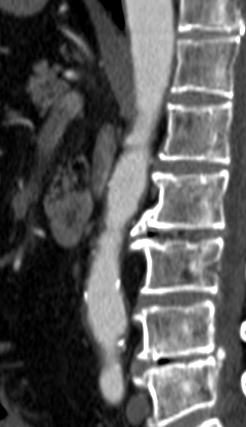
CT angiogram of the abdomen, sagittal view.
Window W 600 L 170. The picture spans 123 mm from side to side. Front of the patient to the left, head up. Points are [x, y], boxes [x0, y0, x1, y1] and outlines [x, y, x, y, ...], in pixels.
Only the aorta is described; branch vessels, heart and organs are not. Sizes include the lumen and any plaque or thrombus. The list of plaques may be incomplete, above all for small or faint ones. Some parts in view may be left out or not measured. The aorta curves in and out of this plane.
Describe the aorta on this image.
Aorta from the descending thoracic part to the abdominal part: outline [124, 0, 170, 0, 174, 51, 147, 144, 147, 189, 138, 211, 124, 227, 118, 250, 119, 288, 129, 320, 118, 360, 123, 367, 122, 381, 104, 381, 99, 355, 88, 341, 81, 318, 88, 260, 108, 210, 107, 177, 127, 151, 124, 143, 138, 114]
- finding: single lumen, without aneurysm or stenosis
- size: up to about 22 mm wide on this picture
- non-calcified plaque or thrombus: outline [84, 305, 87, 307, 86, 316, 93, 336, 103, 351, 104, 366, 92, 347, 89, 334, 84, 331, 85, 324, 81, 320]; [103, 226]
- calcified plaque: [117, 284]; [121, 342]